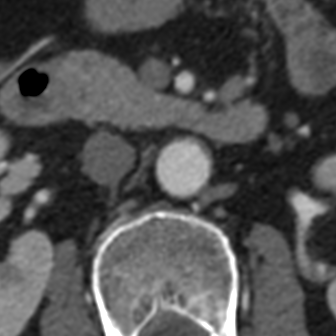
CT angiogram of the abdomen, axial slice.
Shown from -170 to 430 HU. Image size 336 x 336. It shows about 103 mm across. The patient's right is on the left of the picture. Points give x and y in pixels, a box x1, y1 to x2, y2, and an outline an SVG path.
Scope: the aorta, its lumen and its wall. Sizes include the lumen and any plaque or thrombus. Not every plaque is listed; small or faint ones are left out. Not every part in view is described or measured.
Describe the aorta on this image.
Abdominal aorta x1=154 y1=136 x2=212 y2=194: not aneurysmal, dissected or narrowed, about 18 mm across. Contrast-filled lumen: (x=183, y=168), near 240 HU. Non-calcified plaque or thrombus: outline M174 136L201 140L208 147L212 161L209 163L195 144L183 139L168 146L162 158L155 160L159 147Z, along the anterior wall, near 80 HU.